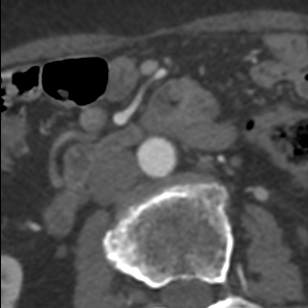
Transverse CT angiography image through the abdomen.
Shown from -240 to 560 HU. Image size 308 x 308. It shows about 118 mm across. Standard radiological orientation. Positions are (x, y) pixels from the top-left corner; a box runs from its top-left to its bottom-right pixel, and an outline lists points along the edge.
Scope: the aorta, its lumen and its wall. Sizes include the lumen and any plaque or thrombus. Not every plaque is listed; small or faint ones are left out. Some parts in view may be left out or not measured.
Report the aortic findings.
Abdominal aorta: outline (149, 138) (162, 138) (173, 147) (173, 165) (164, 176) (151, 176) (141, 168) (138, 151)
- finding: single lumen, without aneurysm or stenosis
- size: about 15 mm across